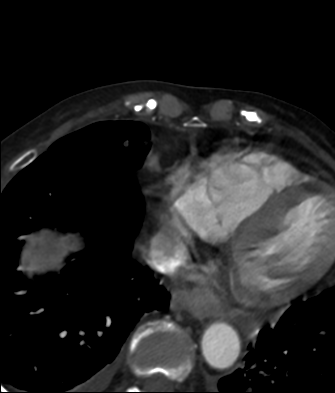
Transverse CT angiography image through the chest.
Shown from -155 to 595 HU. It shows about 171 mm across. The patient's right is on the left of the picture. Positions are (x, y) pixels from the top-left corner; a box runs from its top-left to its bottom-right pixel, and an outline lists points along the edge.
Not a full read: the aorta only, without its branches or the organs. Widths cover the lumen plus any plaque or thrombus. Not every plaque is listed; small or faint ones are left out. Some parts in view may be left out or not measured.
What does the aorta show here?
Descending aorta: (203, 324)-(239, 367)
- finding: no aneurysm, dissection or stenosis
- size: 23 x 19 mm